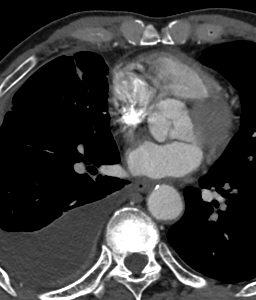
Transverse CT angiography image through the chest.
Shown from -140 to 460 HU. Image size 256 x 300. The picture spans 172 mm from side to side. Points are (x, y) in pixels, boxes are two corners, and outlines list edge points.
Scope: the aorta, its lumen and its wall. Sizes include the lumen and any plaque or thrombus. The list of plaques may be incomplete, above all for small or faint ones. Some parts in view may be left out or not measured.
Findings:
Descending thoracic aorta (147, 185)-(185, 223): not aneurysmal, dissected or narrowed, 26 x 25 mm. Patent lumen: (164, 203), about 240 HU. Non-calcified wall material: (167, 221), along the left posterior wall. Calcified plaque: (157, 186), on the right anterior side.
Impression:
No aneurysm, dissection or stenosis here. Atherosclerosis, with calcified plaque and non-calcified plaque or thrombus.